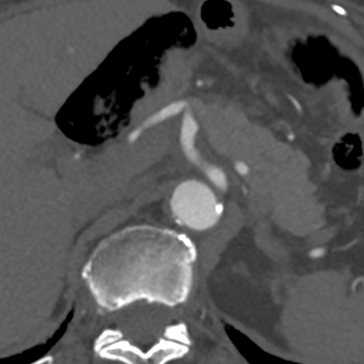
CT angiography of the abdomen, axial slice.
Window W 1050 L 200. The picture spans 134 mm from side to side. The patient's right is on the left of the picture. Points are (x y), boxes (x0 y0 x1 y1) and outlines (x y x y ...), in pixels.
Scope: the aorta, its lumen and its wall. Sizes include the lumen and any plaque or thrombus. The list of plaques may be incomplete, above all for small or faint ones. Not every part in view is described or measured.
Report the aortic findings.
Abdominal aorta (172 183 220 228): not aneurysmal, dissected or narrowed, 18 x 17 mm. Calcified plaque: (219 208), along the left wall.